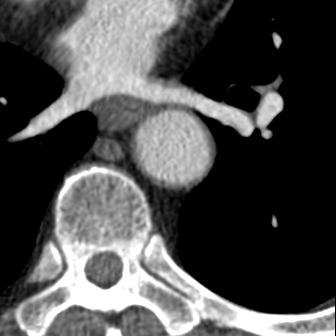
Axial CT angiogram image of the chest.
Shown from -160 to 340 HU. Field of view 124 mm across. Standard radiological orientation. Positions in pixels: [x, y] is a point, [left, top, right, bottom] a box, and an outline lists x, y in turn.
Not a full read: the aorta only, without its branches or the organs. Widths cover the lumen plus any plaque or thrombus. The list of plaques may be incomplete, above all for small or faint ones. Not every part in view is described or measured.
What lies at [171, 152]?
Contrast-filled lumen of the descending aorta.
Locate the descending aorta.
[135, 110, 212, 187].
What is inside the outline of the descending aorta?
Contrast-filled lumen: about 200 HU.
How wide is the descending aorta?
Measuring 30 by 26 mm.
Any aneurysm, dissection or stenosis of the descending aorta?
Single lumen, without aneurysm or stenosis.